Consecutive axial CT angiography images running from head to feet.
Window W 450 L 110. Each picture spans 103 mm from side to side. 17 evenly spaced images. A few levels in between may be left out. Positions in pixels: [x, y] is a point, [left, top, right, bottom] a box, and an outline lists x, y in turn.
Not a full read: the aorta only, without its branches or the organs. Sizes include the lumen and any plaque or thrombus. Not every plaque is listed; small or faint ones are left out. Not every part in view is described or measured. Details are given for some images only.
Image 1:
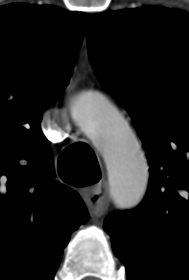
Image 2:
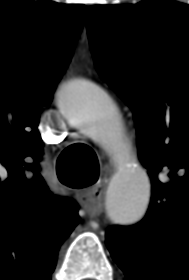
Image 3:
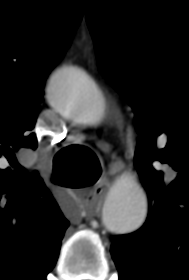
Image 1. Aortic arch outline [83, 93, 100, 94, 126, 122, 138, 144, 138, 150, 146, 165, 146, 181, 142, 194, 133, 205, 121, 207, 116, 203, 110, 192, 109, 172, 104, 157, 104, 149, 93, 142, 72, 116, 71, 107, 79, 95]: single lumen, without aneurysm or stenosis, cut lengthwise, about 21 mm wide.
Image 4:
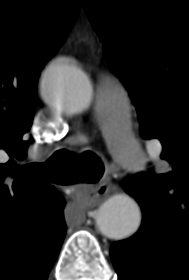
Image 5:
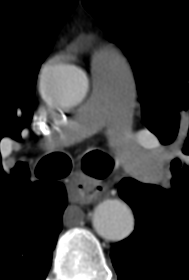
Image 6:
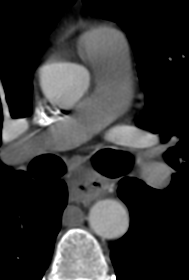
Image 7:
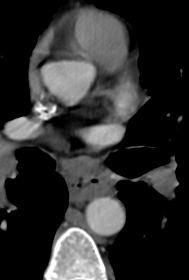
Image 4. Ascending aorta [42, 65, 91, 111]: single lumen, without aneurysm or stenosis, diameter about 27 mm. Descending aorta [98, 196, 138, 238]: single lumen, without aneurysm or stenosis, diameter about 23 mm.
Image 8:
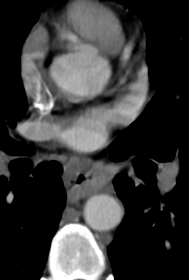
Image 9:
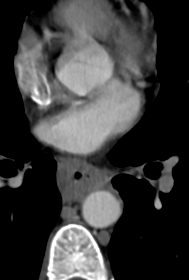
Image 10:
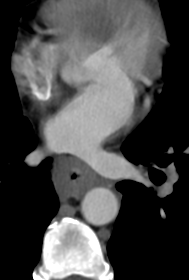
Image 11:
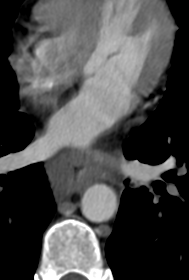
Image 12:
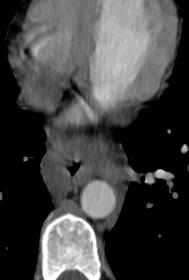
Image 10. Descending aorta [83, 188, 116, 223]: no aneurysm, dissection or stenosis, about 19 mm across.
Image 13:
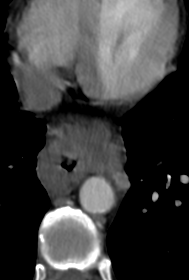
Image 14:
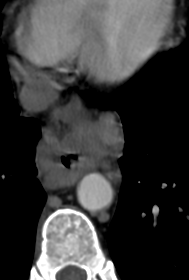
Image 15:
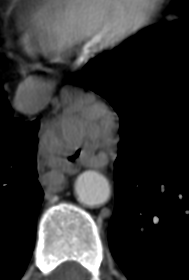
Image 15. Descending aorta [73, 171, 108, 206]: not aneurysmal, dissected or narrowed, 19 x 19 mm.
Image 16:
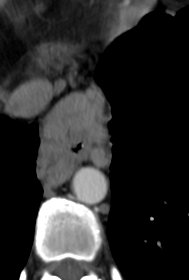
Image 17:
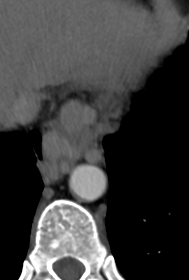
Image 17. Descending aorta [69, 166, 104, 201]: single lumen, without aneurysm or stenosis, about 19 mm across.
IMPRESSION
No aneurysm, dissection or stenosis on these images.